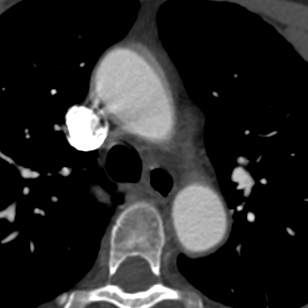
CT angiography of the chest, axial slice.
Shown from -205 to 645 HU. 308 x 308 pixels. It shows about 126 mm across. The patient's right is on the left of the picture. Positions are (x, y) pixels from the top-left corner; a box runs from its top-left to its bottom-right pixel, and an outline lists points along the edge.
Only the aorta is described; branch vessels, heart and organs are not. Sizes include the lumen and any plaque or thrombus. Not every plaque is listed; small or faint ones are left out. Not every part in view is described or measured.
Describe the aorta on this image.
[{"segment": "ascending aorta", "location": "(94, 48)-(172, 141)", "finding": "no aneurysm, dissection or stenosis", "size": "about 27 mm wide, cut at a slant"},
{"segment": "descending thoracic aorta", "location": "(167, 183)-(225, 251)", "finding": "single lumen, without aneurysm or stenosis", "size": "measuring 28 by 24 mm", "non-calcified wall material": "(171, 229), on the right side, near 70 HU"}]